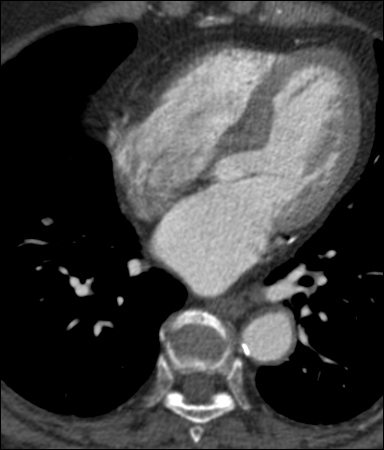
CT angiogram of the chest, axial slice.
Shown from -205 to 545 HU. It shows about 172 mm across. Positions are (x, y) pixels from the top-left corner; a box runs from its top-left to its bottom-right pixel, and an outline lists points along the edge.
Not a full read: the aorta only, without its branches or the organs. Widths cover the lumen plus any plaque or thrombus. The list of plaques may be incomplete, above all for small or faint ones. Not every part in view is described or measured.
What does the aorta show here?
Descending aorta: (240, 308)-(293, 363)
- finding: not aneurysmal, dissected or narrowed
- size: about 24 mm across
- patent lumen: outline (276, 314) (287, 318) (290, 342) (275, 359) (258, 359) (251, 355) (251, 346) (244, 337) (245, 331) (255, 320), near 300 HU
- non-calcified wall material: outline (265, 308) (277, 309) (277, 312) (266, 314) (248, 323) (248, 319) (256, 311), along the anterior wall, near 60 HU
- wall calcification: (246, 350), on the right posterior side